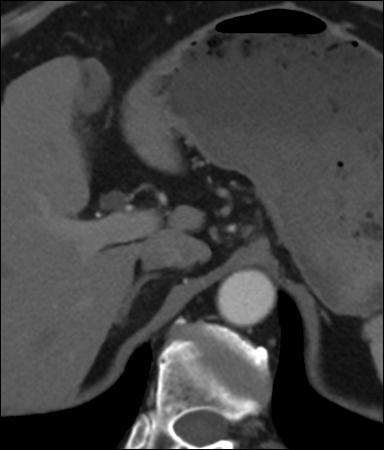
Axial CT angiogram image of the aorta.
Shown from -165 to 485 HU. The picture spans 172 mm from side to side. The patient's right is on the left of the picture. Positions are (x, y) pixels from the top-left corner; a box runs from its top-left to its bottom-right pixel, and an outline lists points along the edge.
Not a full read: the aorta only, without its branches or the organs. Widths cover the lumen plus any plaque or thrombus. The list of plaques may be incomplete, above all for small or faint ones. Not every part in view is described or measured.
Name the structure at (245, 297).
Lumen of the aorta.
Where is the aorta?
(218, 270)-(273, 324).
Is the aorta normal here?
Not aneurysmal, dissected or narrowed.
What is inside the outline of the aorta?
Lumen: near 240 HU.
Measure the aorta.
Diameter about 25 mm.